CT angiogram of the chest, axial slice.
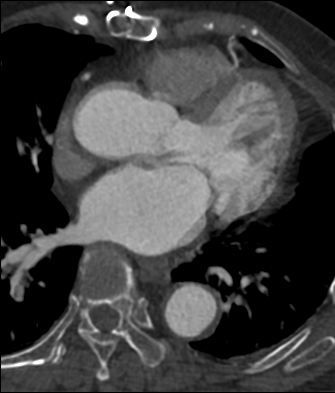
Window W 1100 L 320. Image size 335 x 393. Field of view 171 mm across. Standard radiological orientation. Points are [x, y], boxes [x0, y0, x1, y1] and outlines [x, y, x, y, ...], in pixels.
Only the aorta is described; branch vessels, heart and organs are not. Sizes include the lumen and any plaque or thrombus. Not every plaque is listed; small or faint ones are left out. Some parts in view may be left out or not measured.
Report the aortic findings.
Descending thoracic aorta: outline [184, 284, 200, 286, 215, 301, 215, 315, 195, 336, 181, 336, 176, 333, 169, 326, 165, 317, 166, 304, 173, 293]
- finding: no aneurysm, dissection or stenosis
- size: 28 x 24 mm